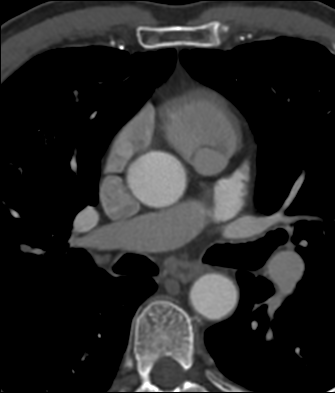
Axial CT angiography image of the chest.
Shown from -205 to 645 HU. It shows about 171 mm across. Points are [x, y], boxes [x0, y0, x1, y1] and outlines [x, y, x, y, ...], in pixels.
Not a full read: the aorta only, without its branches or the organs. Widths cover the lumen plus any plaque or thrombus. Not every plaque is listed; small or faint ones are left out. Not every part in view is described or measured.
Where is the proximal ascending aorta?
[131, 152, 184, 205].
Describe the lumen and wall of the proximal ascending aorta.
Patent lumen: about 340 HU.
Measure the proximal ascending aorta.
Diameter about 28 mm.
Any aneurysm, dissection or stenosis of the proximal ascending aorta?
Not aneurysmal, dissected or narrowed.
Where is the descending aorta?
[191, 275, 235, 317].
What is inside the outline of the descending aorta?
Patent lumen: near 340 HU.
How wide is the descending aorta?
Measuring 22 by 22 mm.
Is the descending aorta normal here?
Not aneurysmal, dissected or narrowed.